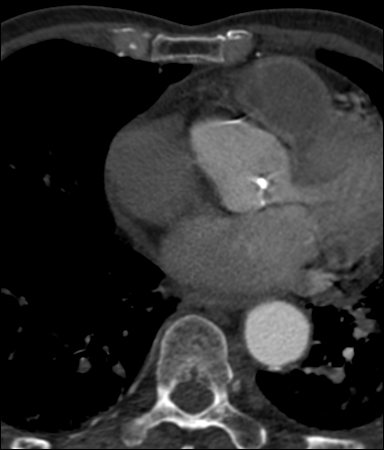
Axial CT angiography image of the chest.
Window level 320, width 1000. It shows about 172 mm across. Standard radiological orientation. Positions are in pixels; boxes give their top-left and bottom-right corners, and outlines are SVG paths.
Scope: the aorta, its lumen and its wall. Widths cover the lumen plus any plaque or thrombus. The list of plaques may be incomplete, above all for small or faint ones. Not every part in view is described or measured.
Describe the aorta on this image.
Descending aorta: x1=245 y1=300 x2=309 y2=371
- finding: not aneurysmal, dissected or narrowed
- size: diameter about 30 mm
- lumen: near 500 HU